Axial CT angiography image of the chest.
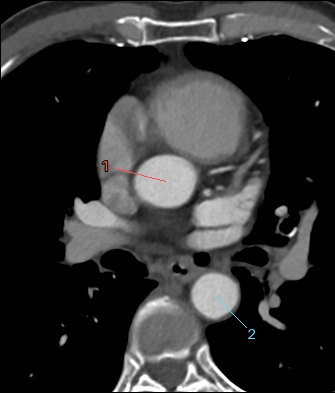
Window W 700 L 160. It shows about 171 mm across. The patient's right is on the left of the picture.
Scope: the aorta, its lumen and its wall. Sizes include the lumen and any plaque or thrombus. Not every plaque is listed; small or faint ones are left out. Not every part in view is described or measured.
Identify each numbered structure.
1. Lumen of the proximal ascending aorta.
2. Lumen of the descending thoracic aorta.
No aneurysm, dissection or stenosis here.